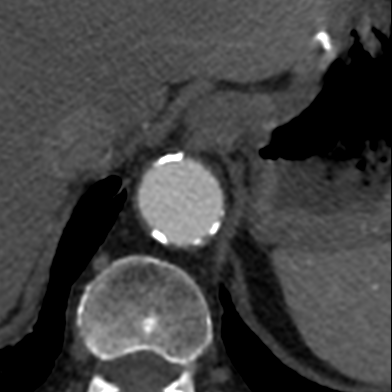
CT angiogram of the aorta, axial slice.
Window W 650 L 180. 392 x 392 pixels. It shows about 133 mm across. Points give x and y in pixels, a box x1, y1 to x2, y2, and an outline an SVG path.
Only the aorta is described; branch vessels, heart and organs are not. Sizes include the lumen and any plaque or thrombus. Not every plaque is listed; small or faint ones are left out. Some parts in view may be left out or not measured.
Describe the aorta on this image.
Aorta x1=138 y1=153 x2=224 y2=246: wider than usual, diameter about 31 mm. Calcified plaque: (x=161, y=237), on the right posterior side; (x=167, y=158), along the anterior wall; (x=197, y=241), on the left posterior side; (x=214, y=228), on the left posterior side.